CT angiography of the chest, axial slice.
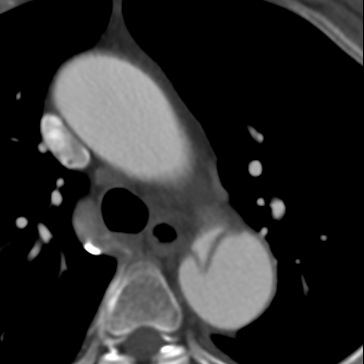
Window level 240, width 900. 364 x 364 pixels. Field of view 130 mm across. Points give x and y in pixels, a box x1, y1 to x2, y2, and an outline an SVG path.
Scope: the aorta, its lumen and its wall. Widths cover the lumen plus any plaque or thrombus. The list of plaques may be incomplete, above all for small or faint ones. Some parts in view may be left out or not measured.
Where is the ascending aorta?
x1=56 y1=54 x2=187 y2=180.
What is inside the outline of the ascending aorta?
Lumen: about 380 HU.
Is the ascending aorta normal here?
Single lumen, without dissection or stenosis; this cut does not show the true width.
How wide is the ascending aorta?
About 34 mm wide, cut at a slant.
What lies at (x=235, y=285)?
False lumen of the descending thoracic aorta.
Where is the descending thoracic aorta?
x1=179 y1=227 x2=271 y2=327.
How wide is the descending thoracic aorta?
Measuring 36 by 33 mm.
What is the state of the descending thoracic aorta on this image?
Dissected, with a true and a false lumen.
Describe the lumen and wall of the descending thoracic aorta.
True lumen: (x=186, y=263), on the right side; outline M212 227H218L220 231L197 253L192 249L194 241Z, on the right anterior side. False lumen: (x=203, y=256), on the right anterior side; (x=235, y=285).
The ascending aorta is spared here and on the rest of the scan: Stanford type B.